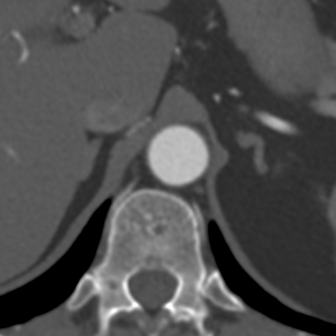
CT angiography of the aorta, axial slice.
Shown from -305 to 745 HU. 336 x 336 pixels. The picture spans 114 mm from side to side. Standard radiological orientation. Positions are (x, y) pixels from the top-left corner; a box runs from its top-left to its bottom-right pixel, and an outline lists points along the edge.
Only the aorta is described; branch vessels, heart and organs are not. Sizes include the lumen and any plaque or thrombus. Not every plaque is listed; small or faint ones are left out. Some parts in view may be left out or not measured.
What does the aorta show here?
Aorta: (147, 125)-(207, 186)
- finding: not aneurysmal, dissected or narrowed
- size: diameter about 21 mm